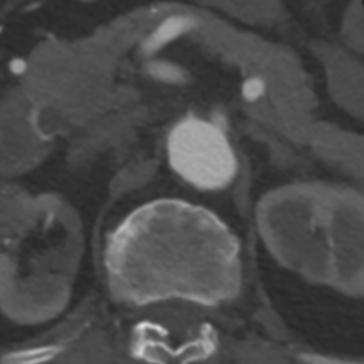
Axial CT angiography image of the abdomen.
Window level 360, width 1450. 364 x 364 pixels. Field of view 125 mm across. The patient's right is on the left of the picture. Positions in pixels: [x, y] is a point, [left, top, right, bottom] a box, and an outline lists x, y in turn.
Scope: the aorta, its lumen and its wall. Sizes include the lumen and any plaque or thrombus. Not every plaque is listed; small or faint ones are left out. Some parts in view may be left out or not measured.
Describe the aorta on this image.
Abdominal aorta outline [186, 116, 201, 120, 221, 116, 225, 120, 225, 136, 237, 160, 237, 169, 223, 187, 199, 189, 169, 165, 167, 135]: single lumen, without aneurysm or stenosis, about 23 mm wide, cut at a slant. Contrast-filled lumen: about 560 HU.